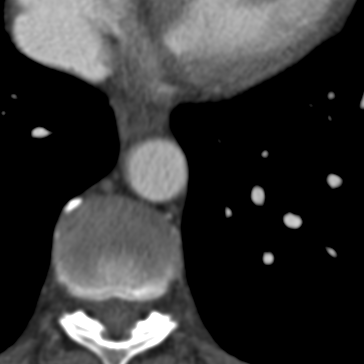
CT angiogram of the chest, axial slice.
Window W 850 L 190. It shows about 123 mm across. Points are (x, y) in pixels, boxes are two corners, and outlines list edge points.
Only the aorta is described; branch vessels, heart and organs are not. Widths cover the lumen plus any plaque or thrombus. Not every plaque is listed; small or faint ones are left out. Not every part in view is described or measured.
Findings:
Descending thoracic aorta (128, 140)-(186, 201): no aneurysm, dissection or stenosis, measuring 21 by 20 mm. Patent lumen: near 310 HU.
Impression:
No aneurysm, dissection or stenosis here.